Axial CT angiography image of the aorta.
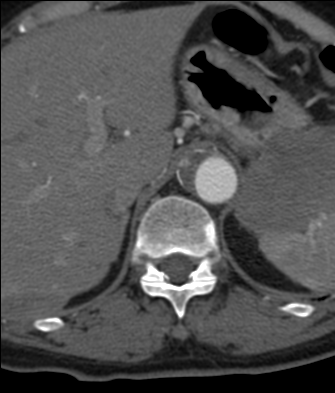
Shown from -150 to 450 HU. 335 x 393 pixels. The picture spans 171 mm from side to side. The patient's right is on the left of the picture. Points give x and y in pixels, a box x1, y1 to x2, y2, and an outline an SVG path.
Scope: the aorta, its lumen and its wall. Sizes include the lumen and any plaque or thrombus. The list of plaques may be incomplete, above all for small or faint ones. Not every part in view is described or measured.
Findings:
Aorta x1=174 y1=147 x2=236 y2=202: dissection, about 25 mm wide, cut at a slant. True lumen: outline M219 157L231 165L236 176V188L223 201L210 202L198 194L194 181L195 174L204 160Z, along the left posterior wall. Non-calcified plaque or thrombus: outline M196 149L200 151L211 149L223 157L207 158L198 165L193 181L195 189L191 190L182 184L178 167L183 162H188L190 157L187 153Z, along the right anterior wall.
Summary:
Dissection of the aorta.